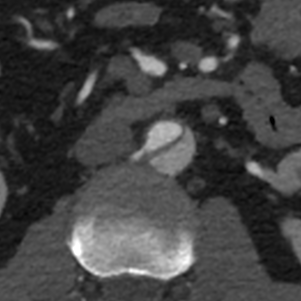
CT angiography of the abdomen, axial slice.
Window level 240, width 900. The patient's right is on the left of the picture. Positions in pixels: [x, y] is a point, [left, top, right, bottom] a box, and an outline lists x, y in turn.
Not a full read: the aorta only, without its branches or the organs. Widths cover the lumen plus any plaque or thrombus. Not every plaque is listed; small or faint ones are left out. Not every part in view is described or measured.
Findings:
Abdominal aorta [143, 121, 193, 173]: dissection. True lumen: [163, 133], along the right anterior wall. False lumen: [173, 160], on the left posterior side, about 260 HU.
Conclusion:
Dissection of the abdominal aorta.